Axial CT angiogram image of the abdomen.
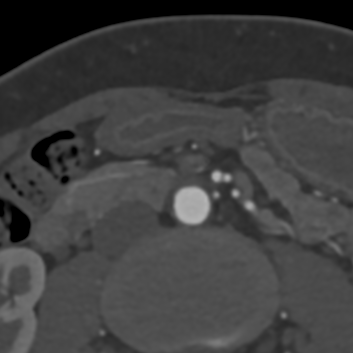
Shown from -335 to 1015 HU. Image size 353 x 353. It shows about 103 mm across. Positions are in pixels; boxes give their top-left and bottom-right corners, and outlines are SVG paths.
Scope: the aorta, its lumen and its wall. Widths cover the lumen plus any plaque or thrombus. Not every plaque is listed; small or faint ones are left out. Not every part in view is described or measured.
Findings:
Abdominal aorta x1=175 y1=189 x2=206 y2=222: no aneurysm, dissection or stenosis, about 10 mm across. Contrast-filled lumen: about 560 HU.
IMPRESSION
No aneurysm, dissection or stenosis here.